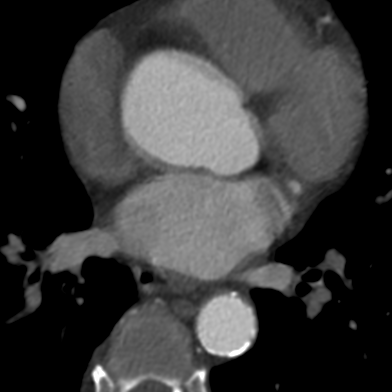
Transverse CT angiography image through the chest.
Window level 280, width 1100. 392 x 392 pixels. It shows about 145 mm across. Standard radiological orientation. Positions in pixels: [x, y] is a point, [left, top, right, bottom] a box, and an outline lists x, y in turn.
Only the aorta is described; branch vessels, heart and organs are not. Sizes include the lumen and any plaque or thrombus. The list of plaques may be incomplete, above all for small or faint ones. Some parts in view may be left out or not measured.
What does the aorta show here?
Proximal ascending aorta: [122, 51, 257, 173]
- finding: aneurysmal dilatation
- size: 54 x 41 mm
- contrast-filled lumen: about 460 HU
Descending thoracic aorta: [197, 290, 255, 356]
- finding: no aneurysm, dissection or stenosis
- size: measuring 25 by 22 mm
- contrast-filled lumen: outline [220, 294, 242, 301, 244, 312, 254, 318, 248, 325, 250, 336, 230, 349, 221, 349, 212, 342, 207, 344, 205, 337, 199, 337, 197, 333, 200, 309], about 520 HU
- wall calcification: [234, 353], along the posterior wall